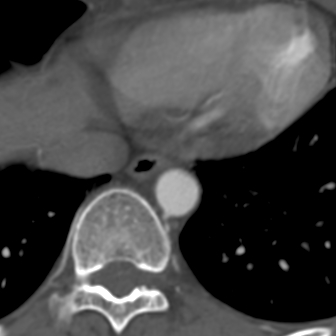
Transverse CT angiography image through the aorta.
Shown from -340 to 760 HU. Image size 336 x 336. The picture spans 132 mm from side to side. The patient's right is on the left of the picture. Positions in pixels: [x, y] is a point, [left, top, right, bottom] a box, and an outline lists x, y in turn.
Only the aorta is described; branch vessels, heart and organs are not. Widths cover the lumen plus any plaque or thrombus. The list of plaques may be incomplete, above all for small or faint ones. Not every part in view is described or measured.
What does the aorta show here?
Aorta [156, 169, 198, 214]: normal, about 17 mm across. Lumen: near 430 HU.